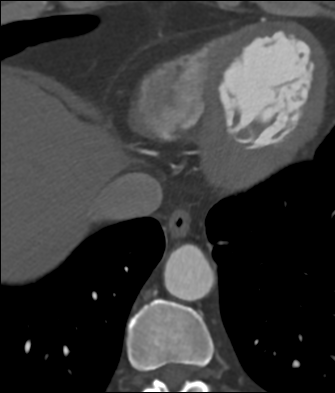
Transverse CT angiography image through the aorta.
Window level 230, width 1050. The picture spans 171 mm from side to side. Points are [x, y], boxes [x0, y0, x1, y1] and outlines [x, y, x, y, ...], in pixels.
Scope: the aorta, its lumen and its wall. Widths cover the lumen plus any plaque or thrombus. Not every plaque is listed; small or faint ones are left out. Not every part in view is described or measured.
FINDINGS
Aorta [164, 245, 214, 300]: single lumen, without aneurysm or stenosis, diameter about 27 mm.
Conclusion:
No aneurysm, dissection or stenosis here.